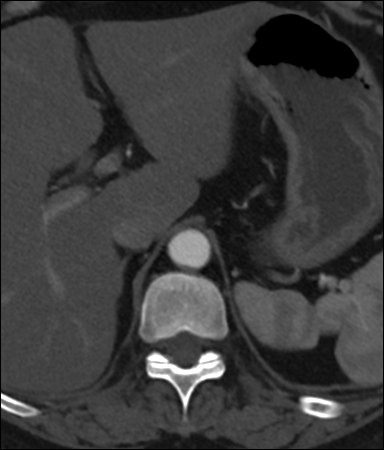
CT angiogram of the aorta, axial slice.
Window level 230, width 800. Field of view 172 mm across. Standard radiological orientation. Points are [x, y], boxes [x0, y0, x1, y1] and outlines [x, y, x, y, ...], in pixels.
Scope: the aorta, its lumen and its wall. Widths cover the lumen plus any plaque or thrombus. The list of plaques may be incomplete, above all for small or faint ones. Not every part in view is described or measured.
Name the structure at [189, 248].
Lumen of the aorta.
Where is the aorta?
[168, 230, 209, 267].
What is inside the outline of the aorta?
Lumen: near 340 HU.
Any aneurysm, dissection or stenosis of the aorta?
No aneurysm, dissection or stenosis.
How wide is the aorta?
About 18 mm across.